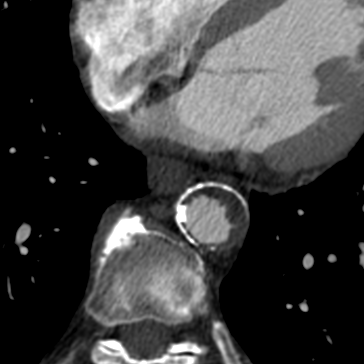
Axial CT angiogram image of the chest.
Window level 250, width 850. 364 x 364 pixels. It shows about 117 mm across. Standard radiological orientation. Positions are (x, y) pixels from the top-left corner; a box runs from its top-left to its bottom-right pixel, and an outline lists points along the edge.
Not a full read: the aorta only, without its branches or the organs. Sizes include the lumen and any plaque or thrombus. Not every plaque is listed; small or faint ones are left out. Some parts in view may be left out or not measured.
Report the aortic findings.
Descending aorta (175, 180)-(248, 246): non-enhancing thickening of the wall that narrows the lumen, 24 x 21 mm. Lumen: outline (201, 197) (206, 197) (207, 205) (214, 202) (224, 208) (223, 217) (229, 225) (224, 240) (201, 242) (190, 233) (194, 224) (188, 221) (186, 206), on the right posterior side, taking 35% of the vessel's area, near 330 HU. Wall thickening: outline (206, 186) (231, 191) (244, 206) (248, 231) (239, 240) (228, 238) (230, 225) (224, 217) (226, 208) (205, 196), on the left side. Calcified plaque: (181, 217), along the right wall; (225, 187), along the left anterior wall.